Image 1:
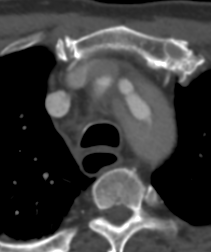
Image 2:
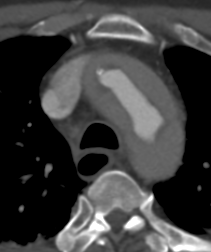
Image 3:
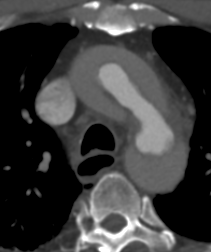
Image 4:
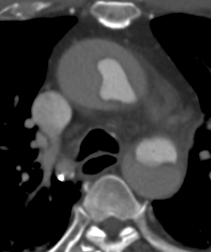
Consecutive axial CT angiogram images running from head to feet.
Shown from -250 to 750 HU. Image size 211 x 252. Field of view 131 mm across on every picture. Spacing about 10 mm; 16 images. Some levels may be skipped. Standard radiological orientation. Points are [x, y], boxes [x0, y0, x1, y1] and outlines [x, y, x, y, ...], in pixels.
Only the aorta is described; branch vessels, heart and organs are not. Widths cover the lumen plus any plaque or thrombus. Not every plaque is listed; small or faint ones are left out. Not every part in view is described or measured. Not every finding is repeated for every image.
Image 4. Ascending aorta [59, 40, 144, 108]: dissected, with a true and a false lumen, about 42 mm wide, cut at a slant. True lumen: [114, 82], on the left side. False lumen: [78, 79], around most of the circumference, about 140 HU. Descending thoracic aorta [123, 130, 185, 197]: dissected, with a true and a false lumen, measuring 42 by 37 mm. True lumen: [154, 152], on the anterior side. False lumen: [155, 183], on the posterior side, near 140 HU. Non-calcified plaque or thrombus: [163, 133], on the left anterior side.
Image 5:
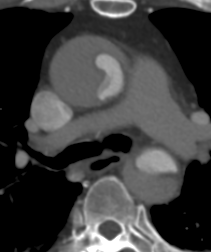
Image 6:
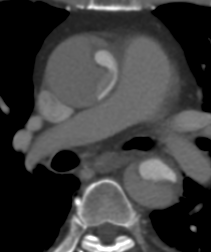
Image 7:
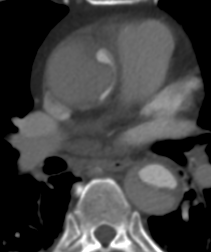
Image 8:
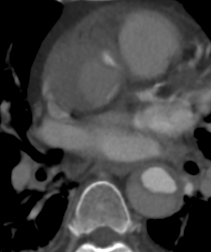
Image 8. Ascending aorta [50, 44, 121, 111]: dissected, with a true and a false lumen, measuring 45 by 42 mm. True lumen: [107, 58], on the left anterior side. False lumen: [78, 80], nearly circumferential, near 80 HU. Descending thoracic aorta [128, 164, 182, 216]: dissection, about 34 mm across. True lumen: [156, 180], on the anterior side. False lumen: [151, 205], along the posterior wall, about 150 HU. Non-calcified plaque or thrombus: [175, 176], on the left anterior side.
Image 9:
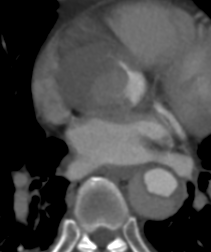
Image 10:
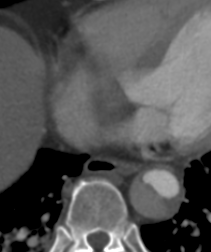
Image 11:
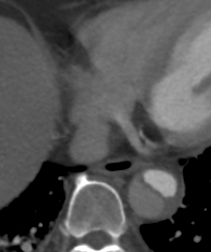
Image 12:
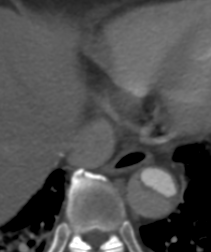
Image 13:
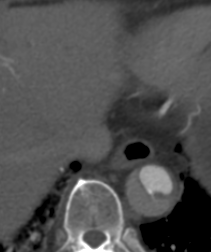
Image 9. Ascending aorta [63, 43, 145, 120]: dissection, with two lumens, diameter about 49 mm. True lumen: [135, 86], on the left side. False lumen: [93, 81], about 90 HU. Non-calcified plaque or thrombus: [132, 65], on the left anterior side. Descending thoracic aorta [128, 165, 180, 217]: dissection, with two lumens, diameter about 33 mm. True lumen: [160, 181], on the left anterior side. False lumen: [150, 207], along the right posterior wall, near 160 HU.
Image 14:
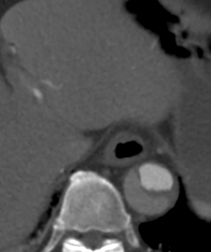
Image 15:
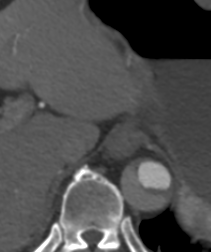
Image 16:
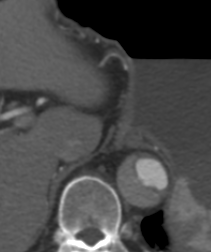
Image 15. Descending thoracic aorta [122, 159, 174, 211]: dissected, with a true and a false lumen, 34 x 33 mm. True lumen: [154, 176], on the anterior side. False lumen: [150, 202], on the posterior side, about 150 HU.
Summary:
Dissection of the ascending aorta, aortic arch and descending thoracic aorta, seen from images 1 to 16, widest on image 9 (short axis about 47 mm). The ascending aorta is involved: Stanford type A.